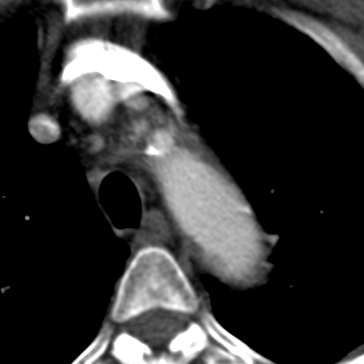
CT angiogram of the upper chest, axial slice.
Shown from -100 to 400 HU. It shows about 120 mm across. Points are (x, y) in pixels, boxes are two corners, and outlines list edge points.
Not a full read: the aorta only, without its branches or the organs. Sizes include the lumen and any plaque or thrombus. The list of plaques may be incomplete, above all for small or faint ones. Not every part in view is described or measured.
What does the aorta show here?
Aortic arch outline (161, 134) (169, 134) (179, 148) (210, 167) (248, 205) (256, 231) (256, 257) (246, 273) (227, 273) (182, 229) (168, 205) (156, 161) (148, 153) (148, 145): single lumen, without aneurysm or stenosis, seen along its length, about 21 mm in width. Calcified plaque: (153, 151).